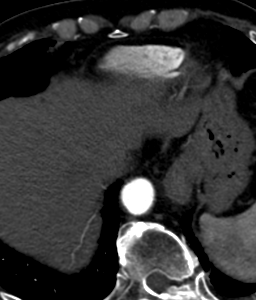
Axial CT angiography image of the aorta.
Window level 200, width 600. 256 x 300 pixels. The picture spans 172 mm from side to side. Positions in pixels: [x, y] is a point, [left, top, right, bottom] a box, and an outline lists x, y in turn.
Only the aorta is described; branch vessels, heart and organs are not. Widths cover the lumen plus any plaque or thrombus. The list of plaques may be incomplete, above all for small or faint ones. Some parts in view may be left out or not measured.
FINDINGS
Aorta [121, 178, 153, 214]: not aneurysmal, dissected or narrowed, about 23 mm across.
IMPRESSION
No aneurysm, dissection or stenosis here.